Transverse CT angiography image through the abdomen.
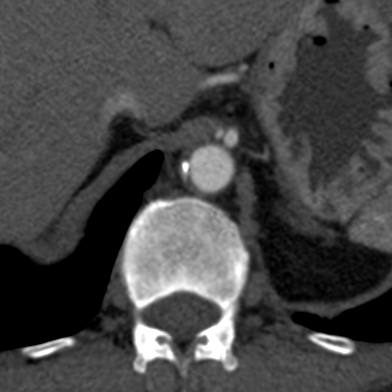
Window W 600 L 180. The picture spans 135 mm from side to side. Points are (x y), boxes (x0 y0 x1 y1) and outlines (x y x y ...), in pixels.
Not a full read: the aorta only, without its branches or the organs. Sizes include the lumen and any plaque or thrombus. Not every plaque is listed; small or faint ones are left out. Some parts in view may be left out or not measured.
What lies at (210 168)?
Patent lumen of the abdominal aorta.
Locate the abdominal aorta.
(186 147 230 189).
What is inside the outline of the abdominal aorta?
Patent lumen: near 270 HU.
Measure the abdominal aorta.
Diameter about 15 mm.
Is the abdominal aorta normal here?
No aneurysm, dissection or stenosis.